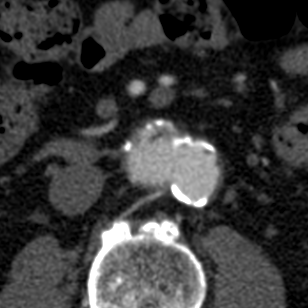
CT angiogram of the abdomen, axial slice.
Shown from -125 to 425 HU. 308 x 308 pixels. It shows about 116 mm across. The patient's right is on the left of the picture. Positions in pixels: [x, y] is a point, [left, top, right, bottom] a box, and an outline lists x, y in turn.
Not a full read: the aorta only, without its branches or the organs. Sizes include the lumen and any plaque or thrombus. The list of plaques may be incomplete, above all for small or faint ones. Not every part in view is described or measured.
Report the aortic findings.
Abdominal aorta outline [159, 120, 173, 124, 181, 136, 210, 143, 216, 149, 218, 177, 205, 206, 192, 206, 176, 199, 168, 187, 135, 183, 130, 178, 126, 146, 136, 140, 150, 122]: aneurysm, 38 x 26 mm. Contrast-filled lumen: [165, 163]. Wall calcification: [127, 147], on the right side; [159, 123], along the anterior wall; [177, 193], on the left posterior side; [209, 147], along the left anterior wall.